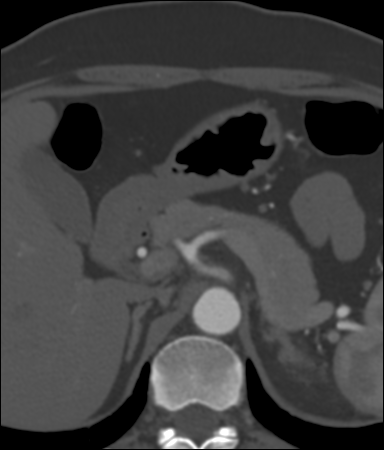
Axial CT angiogram image of the aorta.
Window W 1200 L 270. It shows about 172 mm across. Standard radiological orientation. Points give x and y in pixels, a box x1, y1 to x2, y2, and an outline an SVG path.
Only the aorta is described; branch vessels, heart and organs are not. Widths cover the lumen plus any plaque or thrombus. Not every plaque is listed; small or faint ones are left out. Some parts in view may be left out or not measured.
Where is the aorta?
Outline M212 288L226 290L236 300L239 308V320L224 333L207 332L201 329L194 319L197 301Z.
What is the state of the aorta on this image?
Single lumen, without aneurysm or stenosis.
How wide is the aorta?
Measuring 21 by 20 mm.
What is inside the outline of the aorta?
Lumen: about 440 HU.